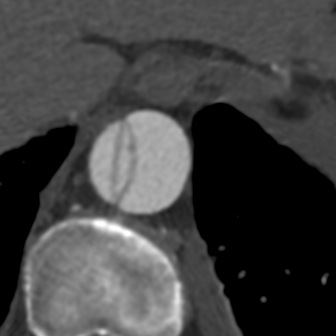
Transverse CT angiography image through the aorta.
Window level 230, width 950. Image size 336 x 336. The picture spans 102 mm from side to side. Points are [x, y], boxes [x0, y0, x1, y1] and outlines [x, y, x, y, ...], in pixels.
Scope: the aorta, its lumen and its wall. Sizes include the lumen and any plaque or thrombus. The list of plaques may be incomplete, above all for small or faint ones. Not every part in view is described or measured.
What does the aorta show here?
[{"segment": "aorta", "location": "[90, 112, 189, 213]", "finding": "dissection", "size": "32 x 30 mm", "true lumen": "[113, 161], along the right wall, about 340 HU", "false lumen": "outline [142, 112, 159, 118, 166, 116, 183, 130, 189, 148, 189, 170, 180, 192, 166, 206, 151, 213, 127, 213, 118, 202, 135, 176, 139, 139, 131, 120], on the left side, about 380 HU"}]